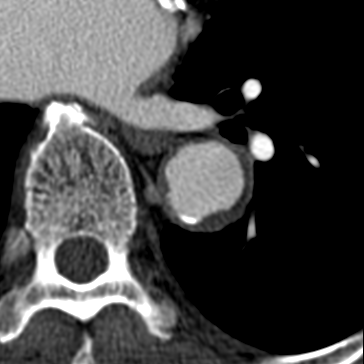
Transverse CT angiography image through the chest.
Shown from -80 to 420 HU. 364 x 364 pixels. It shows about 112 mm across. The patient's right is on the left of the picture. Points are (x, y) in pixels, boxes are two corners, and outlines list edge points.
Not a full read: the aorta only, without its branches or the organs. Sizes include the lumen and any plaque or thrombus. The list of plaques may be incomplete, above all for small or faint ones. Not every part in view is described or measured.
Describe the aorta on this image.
Descending thoracic aorta: (159, 141)-(243, 225)
- finding: single lumen, without aneurysm or stenosis
- size: about 26 mm across
- lumen: outline (212, 141) (234, 154) (243, 186) (227, 208) (212, 210) (196, 220) (182, 215) (170, 203) (168, 194) (172, 189) (166, 167) (185, 146), near 240 HU
- non-calcified plaque or thrombus: outline (163, 173) (171, 190) (166, 205) (159, 190) (159, 176), on the right side; outline (231, 205) (234, 210) (221, 221) (198, 224) (203, 215), on the left posterior side
- calcified plaque: (191, 220), on the posterior side